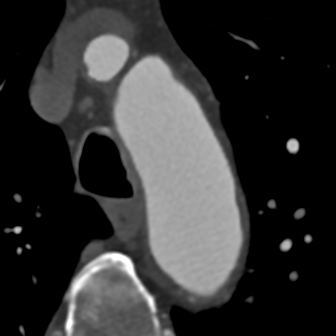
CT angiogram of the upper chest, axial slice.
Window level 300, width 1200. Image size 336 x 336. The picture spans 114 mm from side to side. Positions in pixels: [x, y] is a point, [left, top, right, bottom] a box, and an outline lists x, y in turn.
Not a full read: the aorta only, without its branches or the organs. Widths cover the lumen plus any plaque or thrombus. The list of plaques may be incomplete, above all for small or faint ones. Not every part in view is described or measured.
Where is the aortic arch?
[114, 57, 241, 298].
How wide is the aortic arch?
Seen along its length, about 31 mm in width.
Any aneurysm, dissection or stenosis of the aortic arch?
Not aneurysmal, dissected or narrowed.
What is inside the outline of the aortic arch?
Lumen: about 470 HU.